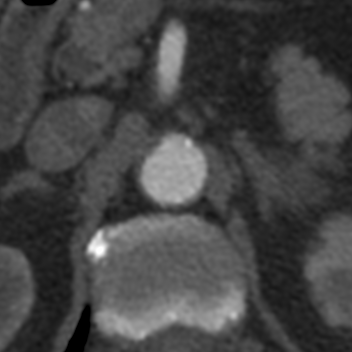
Axial CT angiography image of the aorta.
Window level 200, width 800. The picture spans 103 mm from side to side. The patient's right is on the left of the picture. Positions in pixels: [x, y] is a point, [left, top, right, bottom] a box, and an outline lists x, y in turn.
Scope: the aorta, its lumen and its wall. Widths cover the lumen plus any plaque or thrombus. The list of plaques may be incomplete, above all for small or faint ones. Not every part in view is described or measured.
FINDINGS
Aorta outline [172, 136, 186, 138, 205, 159, 203, 182, 193, 197, 179, 206, 163, 204, 144, 185, 146, 159]: not aneurysmal, dissected or narrowed, measuring 20 by 18 mm. Contrast-filled lumen: near 300 HU.
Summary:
No aneurysm, dissection or stenosis here.